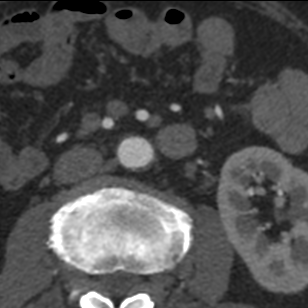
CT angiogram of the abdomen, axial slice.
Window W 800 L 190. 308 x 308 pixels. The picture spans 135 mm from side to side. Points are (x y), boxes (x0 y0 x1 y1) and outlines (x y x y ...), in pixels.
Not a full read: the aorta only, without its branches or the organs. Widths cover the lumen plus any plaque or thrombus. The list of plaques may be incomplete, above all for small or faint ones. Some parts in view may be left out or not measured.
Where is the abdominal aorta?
(119 138 152 168).
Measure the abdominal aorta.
About 14 mm across.
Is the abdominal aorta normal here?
Not aneurysmal, dissected or narrowed.
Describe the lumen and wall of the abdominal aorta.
Patent lumen: about 310 HU.